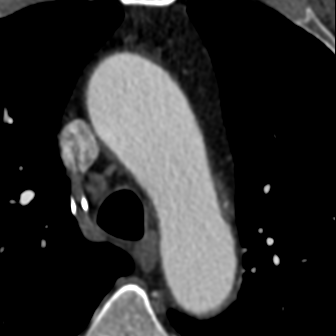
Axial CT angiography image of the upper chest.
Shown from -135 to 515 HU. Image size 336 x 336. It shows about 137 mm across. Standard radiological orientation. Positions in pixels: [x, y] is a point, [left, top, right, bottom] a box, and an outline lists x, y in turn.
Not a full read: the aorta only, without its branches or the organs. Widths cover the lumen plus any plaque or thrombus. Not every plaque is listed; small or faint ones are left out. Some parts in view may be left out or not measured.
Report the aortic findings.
Aortic arch: outline [115, 55, 147, 60, 178, 88, 201, 137, 206, 169, 225, 186, 231, 199, 233, 212, 226, 227, 239, 280, 226, 306, 194, 311, 176, 298, 163, 263, 163, 235, 155, 202, 95, 129, 89, 110, 90, 82, 100, 65]
- finding: mild dilatation
- size: cut lengthwise, about 36 mm wide
- non-calcified wall material: outline [212, 179, 219, 180, 225, 186, 230, 198, 223, 205, 226, 210, 233, 209, 226, 222, 219, 212]; outline [235, 266, 239, 269, 239, 280, 233, 298, 226, 306, 217, 308, 229, 293]